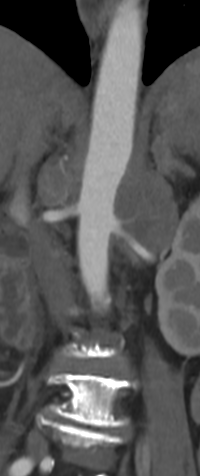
CT angiogram of the abdomen, coronal view.
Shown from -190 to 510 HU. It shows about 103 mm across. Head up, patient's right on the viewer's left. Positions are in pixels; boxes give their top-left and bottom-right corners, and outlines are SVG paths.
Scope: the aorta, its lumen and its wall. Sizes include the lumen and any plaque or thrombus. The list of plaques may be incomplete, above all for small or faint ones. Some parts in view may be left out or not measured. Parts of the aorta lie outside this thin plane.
Aorta:
Aorta from the descending thoracic part to the abdominal part outline M128 0H133L138 12L139 31L131 151L114 191V221L106 242L105 285L101 295L96 296L83 275L78 204L90 151L104 54L119 7Z: no aneurysm, dissection or stenosis, up to about 21 mm wide on this picture.
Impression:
No aneurysm, dissection or stenosis here.